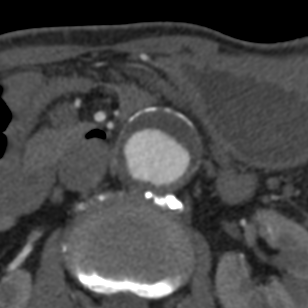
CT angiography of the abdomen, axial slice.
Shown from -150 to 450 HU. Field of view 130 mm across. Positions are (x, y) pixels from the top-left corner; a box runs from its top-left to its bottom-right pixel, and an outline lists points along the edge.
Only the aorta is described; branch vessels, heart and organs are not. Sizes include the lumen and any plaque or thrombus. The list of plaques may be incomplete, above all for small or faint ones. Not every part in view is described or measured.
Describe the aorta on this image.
Abdominal aorta (112, 109)-(201, 193): aneurysm, 38 x 36 mm. Contrast-filled lumen: (154, 157). Non-calcified plaque or thrombus: (166, 125), about 20 HU.